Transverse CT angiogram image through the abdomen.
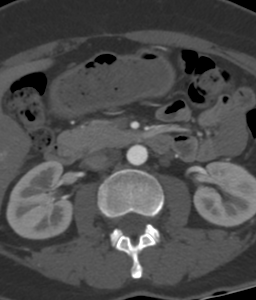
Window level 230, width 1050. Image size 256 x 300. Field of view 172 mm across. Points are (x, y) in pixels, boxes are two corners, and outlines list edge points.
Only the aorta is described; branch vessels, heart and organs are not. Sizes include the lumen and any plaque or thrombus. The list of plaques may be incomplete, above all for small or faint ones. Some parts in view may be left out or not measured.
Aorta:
Abdominal aorta outline (135, 145) (144, 147) (147, 152) (145, 160) (140, 164) (134, 164) (127, 158) (128, 150): normal, about 14 mm across.
Summary:
Normal aorta here.